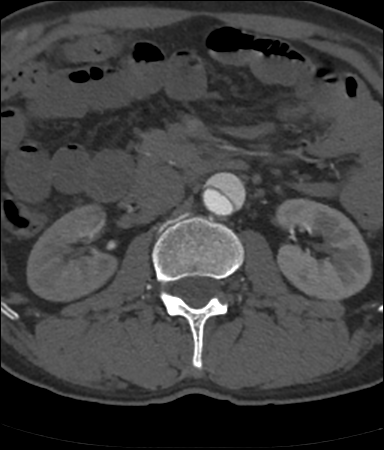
CT angiography of the abdomen, axial slice.
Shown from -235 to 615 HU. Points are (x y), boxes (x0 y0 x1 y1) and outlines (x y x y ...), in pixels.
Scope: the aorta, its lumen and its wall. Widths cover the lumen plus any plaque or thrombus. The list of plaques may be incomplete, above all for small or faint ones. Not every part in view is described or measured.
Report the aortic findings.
Abdominal aorta (203 173 245 215): dissected, with a true and a false lumen. True lumen: outline (207 188 215 189 225 195 230 201 230 213 218 215 204 204 203 193), on the right posterior side, near 410 HU. False lumen: outline (220 173 233 174 242 183 245 195 240 207 233 206 232 201 219 188 206 184 208 179), on the left anterior side, about 280 HU.